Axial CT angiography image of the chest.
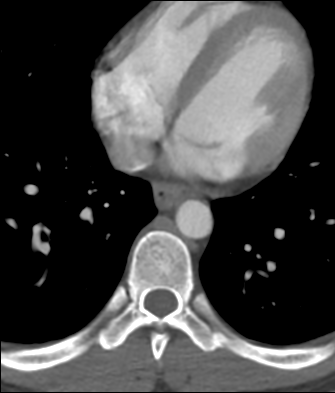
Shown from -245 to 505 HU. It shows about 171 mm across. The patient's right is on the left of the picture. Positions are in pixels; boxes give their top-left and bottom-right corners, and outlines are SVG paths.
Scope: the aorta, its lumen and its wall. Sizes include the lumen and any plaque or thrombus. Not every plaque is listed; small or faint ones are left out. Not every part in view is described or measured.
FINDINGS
Descending aorta x1=177 y1=200 x2=210 y2=236: normal, about 18 mm across.
IMPRESSION
Normal aorta here.